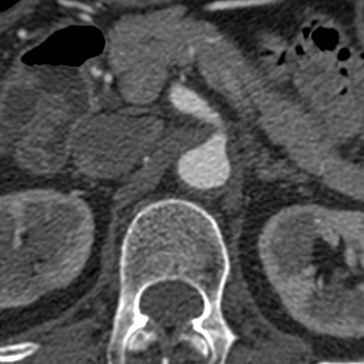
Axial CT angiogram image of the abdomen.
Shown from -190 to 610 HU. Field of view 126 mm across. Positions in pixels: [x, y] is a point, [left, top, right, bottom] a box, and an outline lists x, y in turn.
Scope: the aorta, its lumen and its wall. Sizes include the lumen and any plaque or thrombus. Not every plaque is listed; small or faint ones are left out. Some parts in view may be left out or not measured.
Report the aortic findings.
Abdominal aorta [179, 136, 229, 187]: single lumen, without aneurysm or stenosis, 19 x 16 mm.